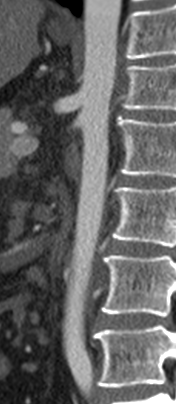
Sagittal CT angiography reformat of the abdominal aorta.
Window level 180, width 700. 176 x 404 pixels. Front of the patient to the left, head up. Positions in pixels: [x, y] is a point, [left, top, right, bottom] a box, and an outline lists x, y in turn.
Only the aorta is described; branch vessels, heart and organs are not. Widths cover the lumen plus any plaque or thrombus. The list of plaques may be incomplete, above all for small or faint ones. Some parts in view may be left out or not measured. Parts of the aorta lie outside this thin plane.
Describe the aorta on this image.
Aorta from the descending thoracic part to the abdominal part outline [85, 0, 120, 0, 120, 12, 107, 106, 104, 201, 81, 312, 84, 348, 92, 366, 70, 367, 64, 343, 65, 310, 85, 144, 82, 128, 74, 126, 82, 110, 66, 111, 65, 98, 76, 94, 84, 82]: not aneurysmal, dissected or narrowed.